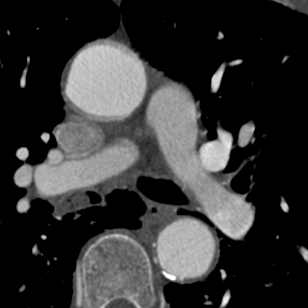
Transverse CT angiogram image through the chest.
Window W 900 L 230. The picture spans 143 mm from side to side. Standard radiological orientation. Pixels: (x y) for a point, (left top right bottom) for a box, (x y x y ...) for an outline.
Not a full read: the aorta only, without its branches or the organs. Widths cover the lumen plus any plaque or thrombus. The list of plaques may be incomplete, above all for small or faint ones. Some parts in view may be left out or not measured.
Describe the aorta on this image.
[{"segment": "ascending aorta", "location": "(65 41 146 120)", "finding": "borderline in width, below aneurysm size; no dissection or stenosis", "size": "about 37 mm across"},
{"segment": "descending thoracic aorta", "location": "(154 219 214 279)", "finding": "single lumen, without aneurysm or stenosis", "size": "29 x 27 mm", "calcified plaque": "(172 277), along the right posterior wall"}]